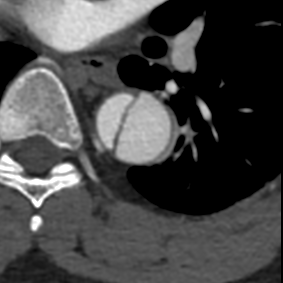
CT angiography of the chest, axial slice.
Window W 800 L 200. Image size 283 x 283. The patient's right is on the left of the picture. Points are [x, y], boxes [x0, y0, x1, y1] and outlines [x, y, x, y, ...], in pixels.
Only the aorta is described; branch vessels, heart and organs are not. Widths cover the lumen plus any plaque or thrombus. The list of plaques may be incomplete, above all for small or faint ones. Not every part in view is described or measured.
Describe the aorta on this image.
Descending thoracic aorta [96, 93, 171, 163]: dissected, with a true and a false lumen. True lumen: outline [117, 93, 132, 95, 130, 112, 123, 114, 124, 118, 128, 118, 128, 127, 120, 158, 115, 153, 119, 132, 114, 137, 114, 146, 108, 149, 96, 130, 96, 114, 101, 104], along the right wall, near 400 HU. False lumen: outline [140, 93, 148, 93, 162, 104, 169, 116, 171, 130, 164, 151, 152, 161, 131, 163, 122, 158, 122, 150, 129, 127, 131, 102], along the left wall, about 370 HU.